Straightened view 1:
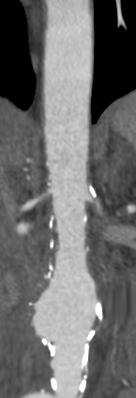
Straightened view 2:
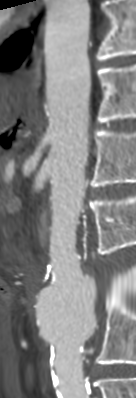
Straightened (curved planar) CT angiography reformats of the aorta in two planes at right angles.
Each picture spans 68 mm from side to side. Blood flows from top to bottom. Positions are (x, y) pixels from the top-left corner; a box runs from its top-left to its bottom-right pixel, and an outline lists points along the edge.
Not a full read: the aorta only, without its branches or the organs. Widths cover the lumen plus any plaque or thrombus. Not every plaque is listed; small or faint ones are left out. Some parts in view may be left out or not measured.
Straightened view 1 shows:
Aorta from the diaphragm to the abdominal part (44, 0)-(95, 246): single lumen, without aneurysm or stenosis, greatest width here about 24 mm. Wall calcification: (51, 223); (84, 219); (92, 191).
Abdominal aorta (29, 237)-(103, 376): aneurysmal, up to about 33 mm wide on this picture, about 7 cm long. Contrast-filled lumen: outline (63, 242) (84, 248) (85, 265) (95, 285) (95, 317) (89, 332) (86, 331) (81, 340) (83, 354) (79, 370) (53, 370) (50, 362) (57, 348) (51, 339) (41, 338) (33, 323) (35, 304) (49, 287) (50, 280) (55, 278) (56, 252), about 330 HU. Non-calcified plaque or thrombus: (43, 288); (50, 371); (99, 295). Wall calcification: (52, 349); (85, 358); (99, 311).
Abdominal aorta (28, 371)-(87, 397): single lumen, without aneurysm or stenosis, only partly in this plane. Contrast-filled lumen: (68, 384), near 340 HU. Wall calcification: (53, 383); (82, 386).
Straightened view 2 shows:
Aorta from the diaphragm to the abdominal part (43, 0)-(93, 245): not aneurysmal, dissected or narrowed, greatest width here about 23 mm. Non-calcified plaque or thrombus: (79, 233).
Abdominal aorta (33, 238)-(102, 375): aneurysmal, up to about 31 mm wide on this picture, over about 7 cm. Contrast-filled lumen: (67, 313). Non-calcified plaque or thrombus: (88, 267); (98, 306). Wall calcification: (49, 267); (52, 355); (81, 349).
Abdominal aorta (51, 371)-(91, 397): no aneurysm, dissection or stenosis, only partly in this plane. Contrast-filled lumen: (73, 384). Wall calcification: (55, 380); (87, 385).
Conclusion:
Aneurysm of the abdominal aorta. Calcified plaque and non-calcified plaque or thrombus.